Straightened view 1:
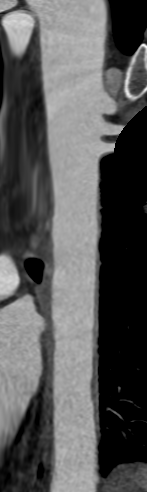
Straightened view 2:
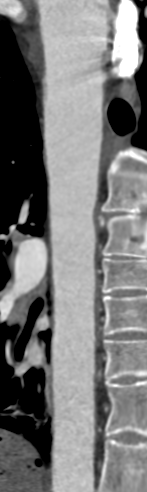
Straightened (curved planar) CT angiogram reformats of the aorta in two planes at right angles.
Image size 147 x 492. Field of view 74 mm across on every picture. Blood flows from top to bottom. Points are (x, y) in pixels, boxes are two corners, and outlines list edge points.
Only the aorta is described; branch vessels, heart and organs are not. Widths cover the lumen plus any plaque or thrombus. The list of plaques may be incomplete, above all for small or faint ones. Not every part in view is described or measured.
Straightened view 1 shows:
Aorta from the ascending part to the descending thoracic part outline (28, 0) (103, 0) (106, 10) (101, 81) (116, 105) (114, 112) (102, 118) (117, 125) (117, 132) (101, 136) (114, 147) (97, 160) (91, 329) (94, 491) (51, 491) (56, 463) (56, 341) (51, 307) (55, 200) (41, 29): not aneurysmal, dissected or narrowed, up to about 32 mm wide on this picture.
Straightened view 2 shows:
Aorta from the ascending part to the descending thoracic part (37, 0)-(109, 491): no aneurysm, dissection or stenosis, greatest width here about 32 mm. Non-calcified plaque or thrombus: (50, 376).
Impression:
No aneurysm, dissection or stenosis here. Non-calcified plaque or thrombus.